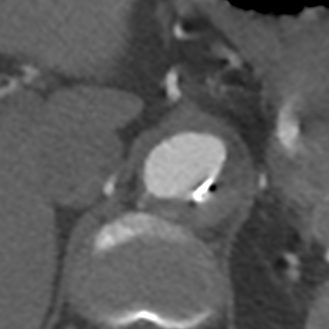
Axial CT angiography image of the aorta.
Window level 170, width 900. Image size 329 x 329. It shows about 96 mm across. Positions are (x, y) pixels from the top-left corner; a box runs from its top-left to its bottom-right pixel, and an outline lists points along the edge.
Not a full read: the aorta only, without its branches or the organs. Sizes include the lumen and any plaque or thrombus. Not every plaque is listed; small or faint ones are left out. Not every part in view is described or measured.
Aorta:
Aorta outline (179, 131) (212, 133) (240, 159) (240, 196) (219, 217) (189, 220) (144, 191) (144, 159) (161, 140): dissection, with two lumens, 30 x 26 mm. True lumen: outline (179, 131) (217, 136) (224, 148) (224, 159) (219, 171) (208, 177) (198, 169) (194, 173) (189, 180) (191, 197) (182, 194) (159, 199) (147, 194) (144, 187) (144, 159) (161, 140), along the right anterior wall, about 350 HU. False lumen: (176, 205), on the right posterior side; outline (235, 156) (242, 166) (240, 196) (219, 217) (190, 220) (197, 205) (229, 196) (216, 177) (222, 162), along the left posterior wall.
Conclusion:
Dissection of the aorta.